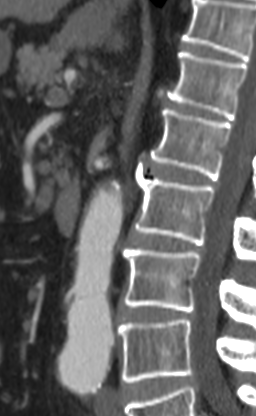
Sagittal CT angiogram reformat of the abdominal aorta.
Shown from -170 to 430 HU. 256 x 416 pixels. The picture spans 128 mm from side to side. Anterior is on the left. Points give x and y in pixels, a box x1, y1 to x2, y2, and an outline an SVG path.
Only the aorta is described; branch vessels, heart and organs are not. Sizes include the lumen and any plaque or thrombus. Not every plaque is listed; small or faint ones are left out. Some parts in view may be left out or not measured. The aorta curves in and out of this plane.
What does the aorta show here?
[{"segment": "abdominal aorta", "location": "outline M102 185H120L127 196L120 201L122 218L112 246L105 294L113 344L101 389L68 387L60 379L58 358L68 341V313L73 302L81 228L90 199L94 197L92 193Z", "finding": "single lumen, without aneurysm or stenosis", "size": "greatest width here about 24 mm", "non-calcified wall material": "(x=105, y=187)"}]